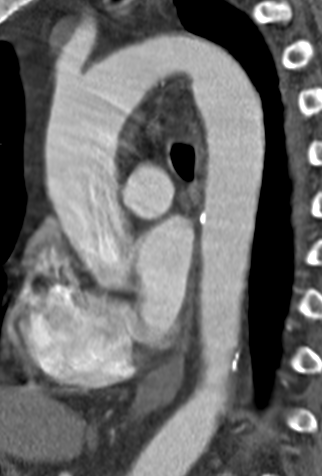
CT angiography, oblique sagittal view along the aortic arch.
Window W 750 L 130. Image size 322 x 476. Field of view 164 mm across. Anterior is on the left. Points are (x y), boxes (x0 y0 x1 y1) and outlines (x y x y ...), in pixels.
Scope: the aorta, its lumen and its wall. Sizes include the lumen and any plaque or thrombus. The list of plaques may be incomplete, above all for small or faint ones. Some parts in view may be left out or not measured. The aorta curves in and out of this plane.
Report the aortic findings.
Aorta from the ascending part to the diaphragm: (46 37 264 475)
- finding: slightly wide in the ascending part (borderline), with no dissection or stenosis
- size: greatest width here about 36 mm
- non-calcified plaque or thrombus: (228 386)
- calcified plaque: (234 364)